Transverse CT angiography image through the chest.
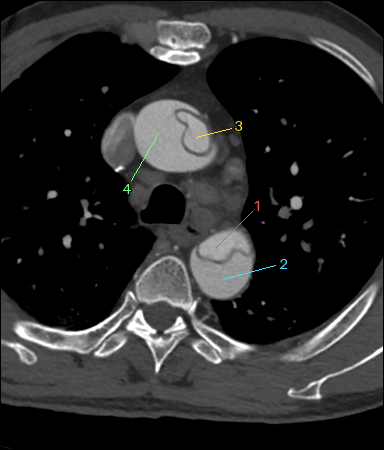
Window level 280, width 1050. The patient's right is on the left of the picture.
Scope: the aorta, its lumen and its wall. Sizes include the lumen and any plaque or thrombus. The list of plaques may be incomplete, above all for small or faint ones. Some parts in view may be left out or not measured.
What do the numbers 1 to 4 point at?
1. True lumen of the descending thoracic aorta.
2. False lumen of the descending thoracic aorta.
3. True lumen of the ascending aorta.
4. False lumen of the ascending aorta.
Dissection of the ascending aorta and descending thoracic aorta. The ascending aorta is involved: Stanford type A.